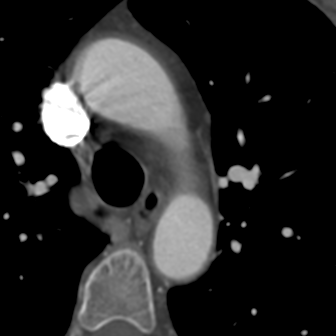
CT angiography of the chest, axial slice.
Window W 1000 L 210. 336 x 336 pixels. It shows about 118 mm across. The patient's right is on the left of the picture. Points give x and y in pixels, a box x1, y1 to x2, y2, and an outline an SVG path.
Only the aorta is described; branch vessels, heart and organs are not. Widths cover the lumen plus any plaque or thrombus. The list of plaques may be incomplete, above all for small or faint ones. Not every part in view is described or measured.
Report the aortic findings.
Ascending aorta: outline M103 39H118L136 47L166 74L174 110L165 126L144 127L137 122L108 116L87 104L78 86V70L85 53Z
- finding: not aneurysmal, dissected or narrowed
- size: about 26 mm wide, cut at a slant
Descending thoracic aorta: outline M179 197H192L204 205L210 218V245L206 256L192 272L170 276L156 262L154 241L160 220Z
- finding: no aneurysm, dissection or stenosis
- size: about 19 mm wide, cut at a slant